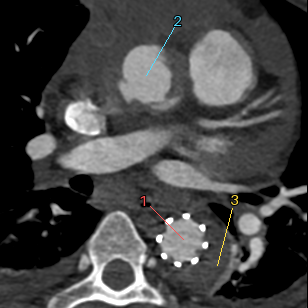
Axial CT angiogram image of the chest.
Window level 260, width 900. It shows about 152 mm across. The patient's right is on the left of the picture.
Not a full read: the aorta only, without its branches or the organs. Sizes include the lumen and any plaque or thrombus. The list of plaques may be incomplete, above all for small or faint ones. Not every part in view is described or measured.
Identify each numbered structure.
1. True lumen of the descending thoracic aorta.
2. Lumen of the ascending aorta.
3. Non-calcified wall material in the descending thoracic aorta.
Dissection of the descending thoracic aorta.